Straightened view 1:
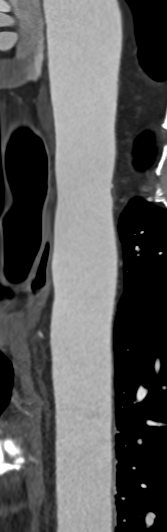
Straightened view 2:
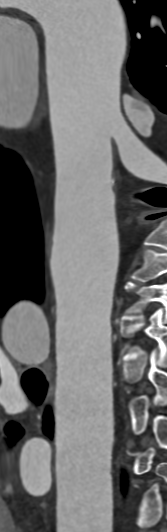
CT angiography: the aorta straightened along its center line, two perpendicular views.
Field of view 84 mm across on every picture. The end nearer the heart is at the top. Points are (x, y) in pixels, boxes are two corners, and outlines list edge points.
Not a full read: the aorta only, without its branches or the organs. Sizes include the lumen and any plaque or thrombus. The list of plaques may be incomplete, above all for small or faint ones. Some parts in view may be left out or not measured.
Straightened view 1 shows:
Aorta from the ascending part to the descending thoracic part (44, 0)-(121, 531): borderline calibre in the ascending part; not dissected or narrowed, up to about 37 mm wide on this picture.
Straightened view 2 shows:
Aorta from the ascending part to the descending thoracic part outline (32, 0) (116, 0) (124, 29) (125, 45) (118, 73) (120, 116) (109, 144) (118, 248) (108, 317) (112, 399) (110, 531) (58, 531) (57, 297) (51, 268) (57, 171) (46, 34) (36, 17) (17, 7): borderline calibre in the ascending part; not dissected or narrowed, up to about 39 mm wide on this picture.
Conclusion:
Borderline calibre of the ascending aorta.